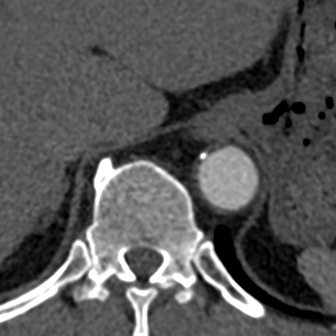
Transverse CT angiogram image through the aorta.
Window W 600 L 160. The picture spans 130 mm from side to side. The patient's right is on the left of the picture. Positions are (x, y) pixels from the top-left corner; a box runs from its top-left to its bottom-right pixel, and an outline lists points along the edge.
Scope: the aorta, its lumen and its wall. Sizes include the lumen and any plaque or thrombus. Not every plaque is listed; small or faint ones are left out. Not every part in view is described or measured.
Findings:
Aorta outline (215, 147) (232, 147) (250, 160) (255, 184) (248, 200) (238, 207) (214, 207) (204, 202) (193, 189) (193, 166) (204, 153): not aneurysmal, dissected or narrowed, about 24 mm across. Non-calcified plaque or thrombus: outline (198, 160) (201, 161) (199, 186) (208, 198) (207, 203) (197, 195) (192, 185) (192, 170), along the right wall, about 40 HU. Wall calcification: (203, 155), on the right anterior side.
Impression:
No aneurysm, dissection or stenosis here. Atherosclerosis, with calcified plaque and non-calcified plaque or thrombus.